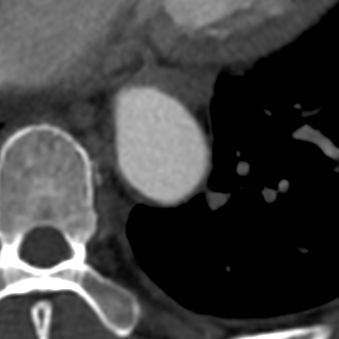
CT angiography of the chest, axial slice.
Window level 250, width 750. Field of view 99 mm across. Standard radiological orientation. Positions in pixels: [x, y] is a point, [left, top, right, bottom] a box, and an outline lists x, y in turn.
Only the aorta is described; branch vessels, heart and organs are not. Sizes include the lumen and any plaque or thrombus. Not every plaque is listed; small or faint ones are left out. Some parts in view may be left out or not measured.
Findings:
Descending thoracic aorta [116, 88, 205, 202]: not aneurysmal, dissected or narrowed, short axis about 25 mm (oblique cut).
Conclusion:
No aneurysm, dissection or stenosis here.